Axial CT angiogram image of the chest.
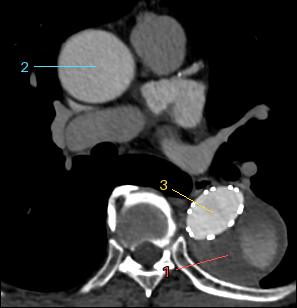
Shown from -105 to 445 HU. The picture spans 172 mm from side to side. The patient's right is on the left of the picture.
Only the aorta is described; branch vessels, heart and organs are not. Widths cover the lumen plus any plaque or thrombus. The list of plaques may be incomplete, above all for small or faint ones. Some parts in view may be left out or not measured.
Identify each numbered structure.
1. Non-calcified wall material in the descending thoracic aorta.
2. Lumen of the ascending aorta.
3. True lumen of the descending thoracic aorta.
Mild dilatation of the ascending aorta. Aneurysm with dissection of the descending thoracic aorta. The ascending aorta is spared here and on the rest of the scan: Stanford type B.